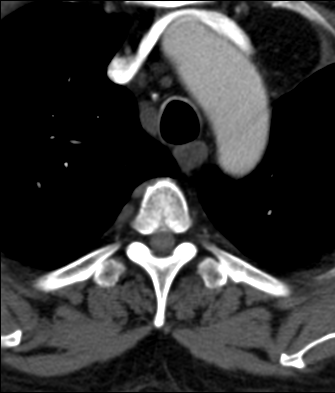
Axial CT angiogram image of the upper chest.
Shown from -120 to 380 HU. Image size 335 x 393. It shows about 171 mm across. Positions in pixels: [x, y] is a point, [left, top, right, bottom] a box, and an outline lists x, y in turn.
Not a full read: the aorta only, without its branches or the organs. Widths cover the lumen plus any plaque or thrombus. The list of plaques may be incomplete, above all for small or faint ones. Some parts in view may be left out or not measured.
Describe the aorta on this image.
Aortic arch: outline [180, 14, 192, 14, 226, 34, 240, 47, 244, 57, 252, 64, 260, 78, 261, 87, 265, 92, 265, 142, 258, 159, 247, 171, 228, 172, 220, 164, 219, 143, 214, 122, 183, 80, 173, 58, 165, 51, 161, 33, 165, 26]
- finding: no aneurysm, dissection or stenosis
- size: cut lengthwise, about 33 mm wide